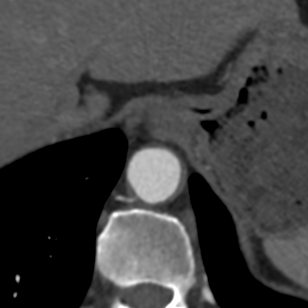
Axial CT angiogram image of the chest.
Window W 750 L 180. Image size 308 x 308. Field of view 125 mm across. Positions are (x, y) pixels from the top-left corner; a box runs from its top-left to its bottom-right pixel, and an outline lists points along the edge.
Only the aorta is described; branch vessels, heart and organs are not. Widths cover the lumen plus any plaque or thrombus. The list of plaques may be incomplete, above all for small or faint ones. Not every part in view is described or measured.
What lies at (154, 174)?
Contrast-filled lumen of the descending aorta.
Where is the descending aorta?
(128, 148)-(180, 202).
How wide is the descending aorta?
Measuring 22 by 21 mm.
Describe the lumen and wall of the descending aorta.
Contrast-filled lumen: about 360 HU.
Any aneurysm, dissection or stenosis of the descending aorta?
No aneurysm, dissection or stenosis.